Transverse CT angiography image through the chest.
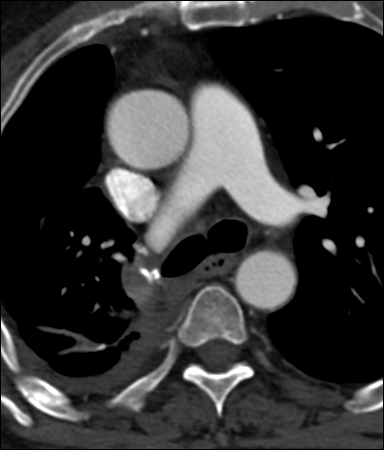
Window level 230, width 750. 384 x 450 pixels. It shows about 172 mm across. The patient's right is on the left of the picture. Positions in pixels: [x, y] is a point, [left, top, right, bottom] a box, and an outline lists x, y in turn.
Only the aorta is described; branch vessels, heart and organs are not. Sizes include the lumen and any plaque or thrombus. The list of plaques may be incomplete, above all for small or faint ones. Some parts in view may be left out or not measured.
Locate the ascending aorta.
[110, 92, 186, 167].
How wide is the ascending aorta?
About 34 mm across.
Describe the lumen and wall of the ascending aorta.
Lumen: about 340 HU.
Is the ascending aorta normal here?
Single lumen, without aneurysm or stenosis.
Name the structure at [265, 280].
Lumen of the descending thoracic aorta.
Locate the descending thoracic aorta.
[237, 254, 293, 306].
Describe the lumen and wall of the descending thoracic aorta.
Lumen: near 350 HU.
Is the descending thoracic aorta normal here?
Single lumen, without aneurysm or stenosis.
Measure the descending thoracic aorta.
Measuring 25 by 24 mm.